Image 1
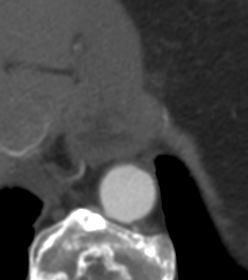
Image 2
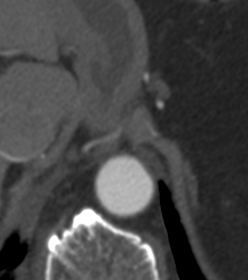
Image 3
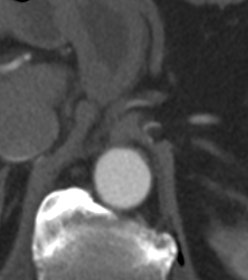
Consecutive axial CT angiogram images running from head to feet.
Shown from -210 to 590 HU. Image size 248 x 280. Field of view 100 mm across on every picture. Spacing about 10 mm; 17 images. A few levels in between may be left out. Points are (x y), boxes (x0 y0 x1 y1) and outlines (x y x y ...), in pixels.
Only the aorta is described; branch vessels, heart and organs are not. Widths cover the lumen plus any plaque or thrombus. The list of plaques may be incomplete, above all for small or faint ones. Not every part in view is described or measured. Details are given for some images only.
Image 1. Aorta outline (117 166 135 166 146 172 153 181 155 199 141 218 119 221 109 218 101 211 101 182): single lumen, without aneurysm or stenosis, measuring 24 by 22 mm.
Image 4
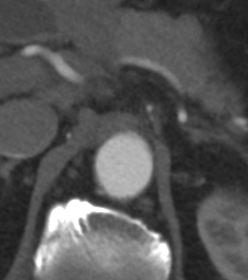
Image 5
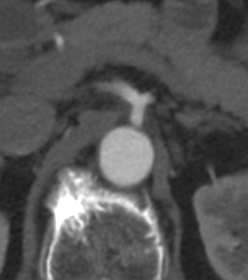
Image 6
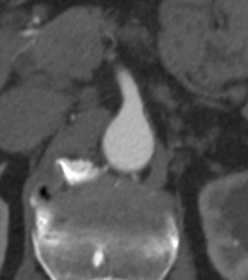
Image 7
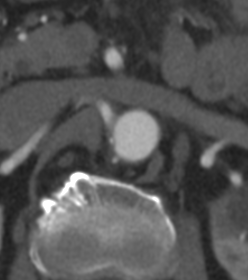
Image 6. Abdominal aorta outline (119 114 141 114 153 138 150 157 136 170 121 170 114 166 104 151 107 128): no aneurysm, dissection or stenosis, measuring 24 by 20 mm.
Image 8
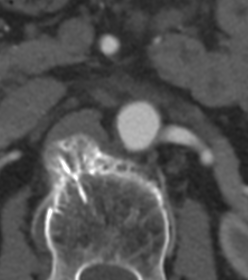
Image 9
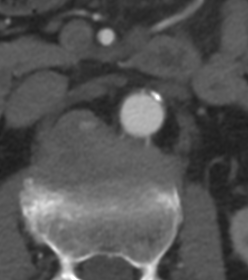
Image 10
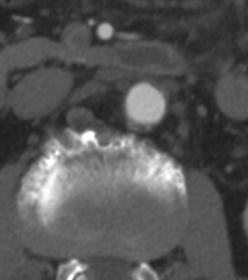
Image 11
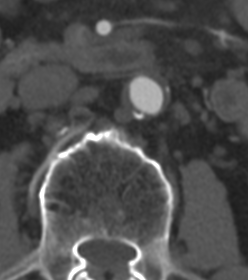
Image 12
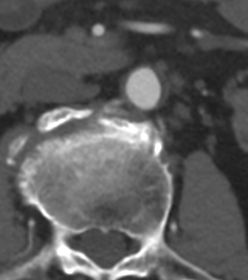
Image 12. Abdominal aorta outline (141 68 156 69 166 79 166 97 156 107 138 107 126 92 129 76): no aneurysm, dissection or stenosis, about 17 mm across. Patent lumen: (143 88). Non-calcified wall material: (164 85), on the left side.
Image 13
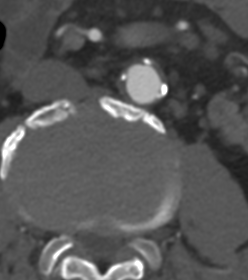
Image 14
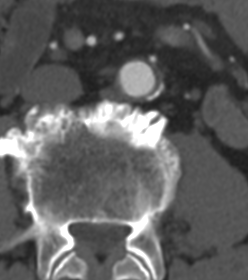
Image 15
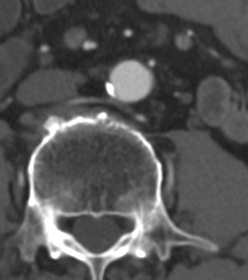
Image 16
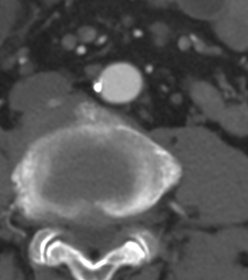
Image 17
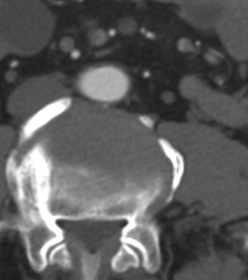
Image 14. Abdominal aorta outline (133 61 148 61 160 73 160 91 149 100 132 98 121 87 121 69): single lumen, without aneurysm or stenosis, 18 x 16 mm. Patent lumen: (137 79). Non-calcified wall material: (157 77), on the left side.
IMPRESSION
No aneurysm, dissection or stenosis on these images. Atherosclerosis, with calcified and non-calcified wall material.